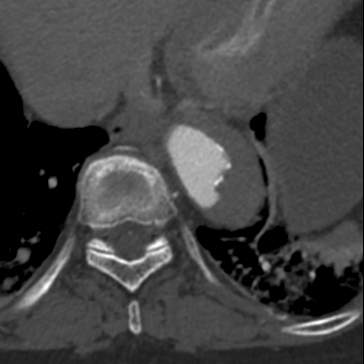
CT angiogram of the chest, axial slice.
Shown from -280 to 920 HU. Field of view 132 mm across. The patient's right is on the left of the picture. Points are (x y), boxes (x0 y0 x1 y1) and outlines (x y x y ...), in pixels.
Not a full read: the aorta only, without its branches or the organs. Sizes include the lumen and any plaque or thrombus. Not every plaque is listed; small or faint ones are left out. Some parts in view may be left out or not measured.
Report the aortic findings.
Descending aorta: (166 114 263 222)
- finding: dissection, with two lumens
- size: about 28 mm wide, cut at a slant
- true lumen: outline (181 124 200 129 220 145 227 169 213 181 219 198 209 208 202 208 191 197 192 190 181 183 166 150 170 131), along the right wall, near 530 HU
- false lumen: (241 192), along the left wall, about 100 HU